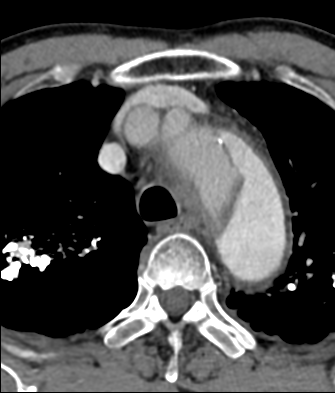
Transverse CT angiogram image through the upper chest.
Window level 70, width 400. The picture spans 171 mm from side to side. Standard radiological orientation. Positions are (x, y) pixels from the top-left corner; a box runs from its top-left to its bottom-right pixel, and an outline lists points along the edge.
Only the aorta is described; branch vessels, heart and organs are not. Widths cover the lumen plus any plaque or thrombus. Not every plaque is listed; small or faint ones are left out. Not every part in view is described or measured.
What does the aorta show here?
Aortic arch outline (181, 121) (187, 121) (194, 128) (235, 135) (268, 171) (281, 202) (285, 241) (278, 262) (265, 277) (237, 277) (221, 259) (217, 239) (223, 228) (203, 205) (194, 180) (169, 152) (169, 139): dissection, with two lumens, cut lengthwise, about 36 mm wide. True lumen: (213, 173), about 130 HU. False lumen: outline (220, 131) (235, 135) (262, 161) (277, 189) (281, 202) (285, 241) (273, 270) (260, 279) (242, 279) (234, 275) (221, 259) (217, 247) (217, 239) (231, 219) (237, 196) (240, 194) (245, 180) (240, 173) (236, 177) (233, 176) (232, 157) (220, 136), near 180 HU.